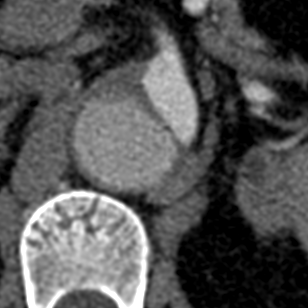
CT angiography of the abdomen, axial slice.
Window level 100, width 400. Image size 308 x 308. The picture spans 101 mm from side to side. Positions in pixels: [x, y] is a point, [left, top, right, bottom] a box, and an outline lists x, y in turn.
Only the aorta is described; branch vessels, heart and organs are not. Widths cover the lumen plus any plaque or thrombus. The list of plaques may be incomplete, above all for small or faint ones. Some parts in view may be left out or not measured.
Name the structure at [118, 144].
False lumen of the abdominal aorta.
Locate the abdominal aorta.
[74, 62, 196, 189].
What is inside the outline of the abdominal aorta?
True lumen: outline [149, 62, 179, 64, 183, 69, 196, 102, 196, 131, 188, 144, 172, 135, 172, 128, 164, 125, 162, 116, 143, 89, 141, 78], along the left anterior wall. False lumen: [118, 144], along the right posterior wall, about 120 HU. Non-calcified plaque or thrombus: [125, 81], on the anterior side; [182, 150], on the left posterior side.
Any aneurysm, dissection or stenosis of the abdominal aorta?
Dissection, with two lumens.
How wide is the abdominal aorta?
Measuring 44 by 38 mm.